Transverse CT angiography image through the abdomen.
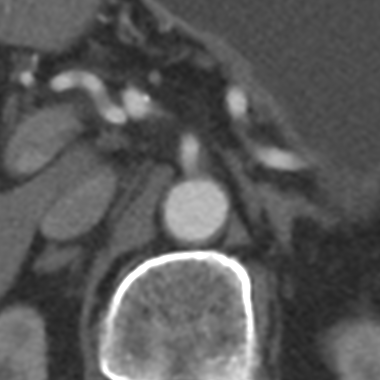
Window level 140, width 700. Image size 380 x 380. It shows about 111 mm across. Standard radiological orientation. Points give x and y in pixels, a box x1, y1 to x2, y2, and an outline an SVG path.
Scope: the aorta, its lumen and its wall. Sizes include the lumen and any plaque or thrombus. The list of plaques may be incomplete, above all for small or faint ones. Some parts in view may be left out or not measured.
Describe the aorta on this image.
Abdominal aorta: outline M185 182H211L225 198V217L204 238L178 236L166 221L169 196Z
- finding: no aneurysm, dissection or stenosis
- size: diameter about 17 mm
- patent lumen: about 290 HU